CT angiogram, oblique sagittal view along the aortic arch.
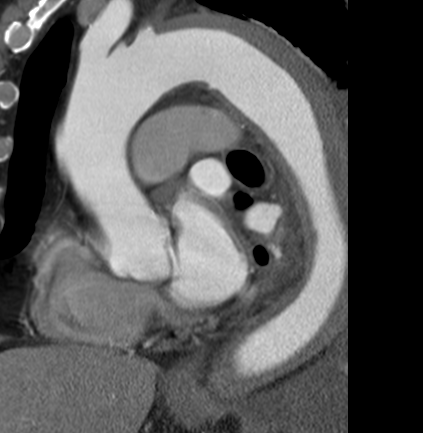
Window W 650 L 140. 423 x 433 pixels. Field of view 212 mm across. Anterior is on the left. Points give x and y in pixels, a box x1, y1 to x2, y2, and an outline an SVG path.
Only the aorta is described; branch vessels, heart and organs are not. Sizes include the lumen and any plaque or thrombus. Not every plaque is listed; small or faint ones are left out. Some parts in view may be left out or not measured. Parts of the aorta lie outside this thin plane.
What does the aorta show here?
Ascending aorta: outline M65 120L134 122L125 140L124 159L130 179L145 203H89L82 199L74 187L67 168L58 158L57 136Z
- finding: single lumen, without dissection or stenosis; this cut does not show the true width
- size: up to about 31 mm wide on this picture
Aorta from the ascending part to the descending thoracic part: outline M178 16H231L287 42L338 109L340 134L348 141V318L300 365L230 397L210 388L222 353L307 272V235L283 166L249 125L197 81L174 85L136 121L65 119L85 36L126 38L141 22Z
- finding: dissection, with two lumens
- size: up to about 43 mm wide on this picture
- true lumen: outline M149 27L154 34L206 28L241 38L292 78L316 123L344 240L341 285L310 338L262 371H239L237 353L255 330L299 297L319 240L308 199L277 145L203 79L174 85L136 121L65 118L83 38L111 36L110 56Z, about 310 HU
- false lumen: outline M131 34H135L136 37L130 45H126L124 40Z; outline M211 88L257 124L285 158L307 199L317 238L303 289L239 347L237 370L262 372L306 344L332 309L348 271L343 327L300 365L230 397L210 388L216 363L252 318L302 283L308 246L283 166Z; outline M178 16H231L255 24L287 42L313 71L338 109L340 134L348 141L347 241L326 176L317 123L293 78L253 45L224 29L186 27L164 33H154L150 25L138 29L141 22H166Z